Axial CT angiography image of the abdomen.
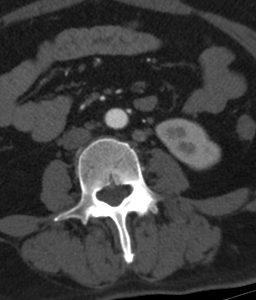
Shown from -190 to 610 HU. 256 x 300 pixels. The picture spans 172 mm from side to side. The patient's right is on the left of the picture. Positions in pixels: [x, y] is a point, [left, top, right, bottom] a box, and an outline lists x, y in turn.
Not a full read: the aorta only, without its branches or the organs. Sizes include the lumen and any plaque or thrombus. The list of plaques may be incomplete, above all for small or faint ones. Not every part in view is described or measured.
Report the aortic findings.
Abdominal aorta: [106, 109, 126, 127]
- finding: normal
- size: diameter about 14 mm